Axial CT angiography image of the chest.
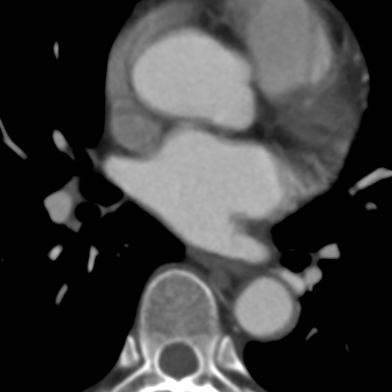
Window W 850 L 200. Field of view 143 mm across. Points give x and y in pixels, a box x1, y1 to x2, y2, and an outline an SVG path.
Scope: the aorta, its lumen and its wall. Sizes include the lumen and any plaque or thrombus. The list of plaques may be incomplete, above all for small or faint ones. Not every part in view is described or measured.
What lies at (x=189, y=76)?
Lumen of the proximal ascending aorta.
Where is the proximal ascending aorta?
Outline M183 30L213 39L248 65L246 86L252 95V110L248 114L226 121L180 116L151 106L139 95L133 84V67L139 56L157 41Z.
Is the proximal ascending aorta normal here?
Single lumen, without dissection or stenosis; this cut does not show the true width.
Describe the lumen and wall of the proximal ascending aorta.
Lumen: near 360 HU.
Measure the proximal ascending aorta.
About 31 mm wide, cut at a slant.
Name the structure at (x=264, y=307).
Lumen of the descending aorta.
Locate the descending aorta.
Outline M258 279L277 282L291 302V314L285 324L270 333H253L245 329L236 314L238 299Z.
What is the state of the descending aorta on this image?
Not aneurysmal, dissected or narrowed.
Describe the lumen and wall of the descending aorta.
Lumen: about 340 HU.
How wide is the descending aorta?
About 20 mm across.